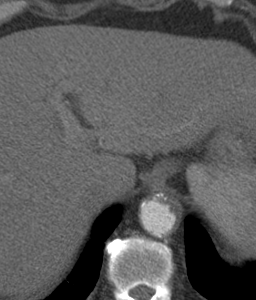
CT angiography of the aorta, axial slice.
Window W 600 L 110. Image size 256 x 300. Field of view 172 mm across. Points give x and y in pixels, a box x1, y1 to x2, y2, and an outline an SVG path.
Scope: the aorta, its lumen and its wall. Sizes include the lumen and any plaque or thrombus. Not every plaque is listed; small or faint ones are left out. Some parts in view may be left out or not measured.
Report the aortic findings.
Aorta: outline M153 193H165L174 198L179 205L178 226L175 231L168 236H156L152 234L143 223L140 204Z
- finding: mild dilatation
- size: about 29 mm across
- contrast-filled lumen: (x=154, y=216)
- non-calcified plaque or thrombus: outline M167 195L174 198L179 205V221L173 233L168 236H162V234L171 229L175 221V216L169 211V206L167 204H160L156 201L160 196L164 201Z, on the left side